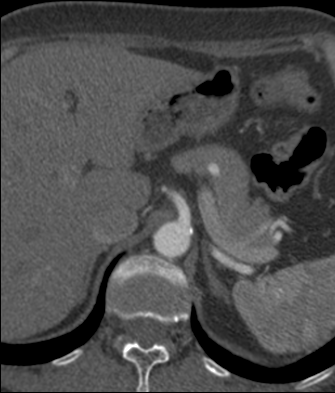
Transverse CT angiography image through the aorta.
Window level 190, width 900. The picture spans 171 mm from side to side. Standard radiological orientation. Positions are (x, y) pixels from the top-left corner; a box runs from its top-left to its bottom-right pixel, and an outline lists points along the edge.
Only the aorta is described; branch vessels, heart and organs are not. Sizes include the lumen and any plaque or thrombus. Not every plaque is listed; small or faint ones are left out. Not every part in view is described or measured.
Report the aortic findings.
Aorta outline (173, 221) (181, 221) (189, 225) (192, 233) (189, 236) (188, 246) (180, 254) (165, 256) (156, 248) (155, 234) (164, 224): not aneurysmal, dissected or narrowed, measuring 20 by 17 mm. Patent lumen: about 350 HU. Calcified plaque: (190, 230), on the left anterior side.